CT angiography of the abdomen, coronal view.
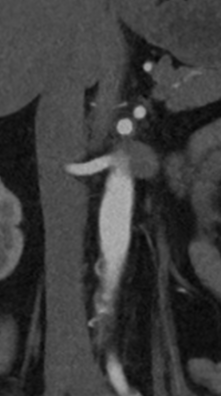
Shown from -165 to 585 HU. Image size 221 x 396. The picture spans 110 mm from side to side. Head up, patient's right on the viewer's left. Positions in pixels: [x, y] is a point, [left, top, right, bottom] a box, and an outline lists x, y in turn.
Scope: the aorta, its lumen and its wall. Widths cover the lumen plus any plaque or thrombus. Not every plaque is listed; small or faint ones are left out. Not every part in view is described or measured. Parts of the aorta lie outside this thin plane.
Findings:
Abdominal aorta [98, 156, 132, 286]: not aneurysmal, dissected or narrowed, greatest width here about 15 mm.
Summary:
No aneurysm, dissection or stenosis here.